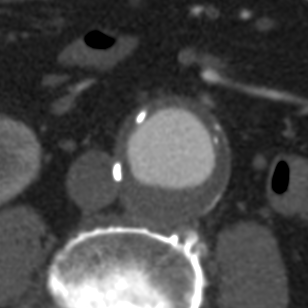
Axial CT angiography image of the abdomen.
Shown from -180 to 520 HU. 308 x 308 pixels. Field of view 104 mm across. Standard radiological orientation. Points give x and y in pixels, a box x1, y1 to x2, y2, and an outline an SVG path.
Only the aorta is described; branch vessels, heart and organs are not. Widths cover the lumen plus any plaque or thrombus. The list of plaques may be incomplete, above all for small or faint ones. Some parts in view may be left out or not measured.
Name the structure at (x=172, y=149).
Patent lumen of the abdominal aorta.
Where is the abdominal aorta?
x1=112 y1=98 x2=230 y2=221.
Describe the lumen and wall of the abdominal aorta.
Patent lumen: (x=172, y=149), about 260 HU. Non-calcified plaque or thrombus: (x=165, y=203). Wall calcification: (x=116, y=172), along the right wall.
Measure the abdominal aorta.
42 x 40 mm.
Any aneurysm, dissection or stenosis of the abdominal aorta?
Aneurysmal dilatation.